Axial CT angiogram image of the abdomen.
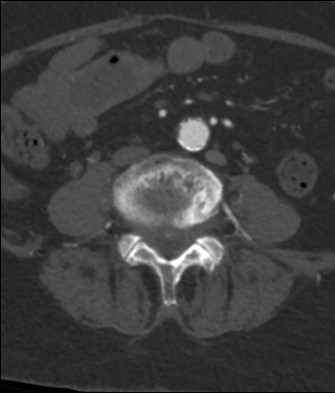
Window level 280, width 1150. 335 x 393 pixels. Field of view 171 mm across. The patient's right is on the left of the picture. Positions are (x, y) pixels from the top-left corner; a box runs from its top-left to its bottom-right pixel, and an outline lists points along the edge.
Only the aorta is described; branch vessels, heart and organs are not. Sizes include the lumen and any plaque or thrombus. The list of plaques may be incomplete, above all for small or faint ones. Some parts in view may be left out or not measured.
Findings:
Abdominal aorta outline (192, 117) (201, 117) (209, 130) (206, 146) (198, 151) (188, 150) (177, 139) (179, 124): not aneurysmal, dissected or narrowed, about 17 mm across. Contrast-filled lumen: outline (189, 118) (202, 121) (209, 130) (207, 139) (202, 140) (200, 144) (190, 144) (185, 142) (184, 137) (178, 137) (181, 127) (179, 125). Wall calcification: (188, 147), along the posterior wall.
Summary:
No aneurysm, dissection or stenosis here. Calcified plaque.